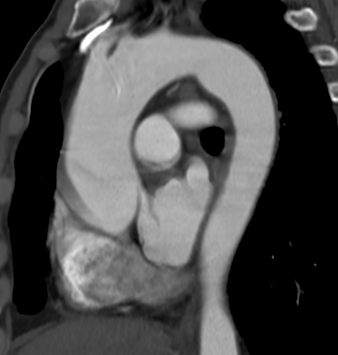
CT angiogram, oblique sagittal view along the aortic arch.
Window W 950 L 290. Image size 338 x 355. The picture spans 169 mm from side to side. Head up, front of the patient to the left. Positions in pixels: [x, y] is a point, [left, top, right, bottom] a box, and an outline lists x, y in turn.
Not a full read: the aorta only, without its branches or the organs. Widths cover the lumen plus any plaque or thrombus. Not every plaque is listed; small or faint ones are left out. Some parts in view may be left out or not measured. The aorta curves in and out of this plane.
FINDINGS
Aorta from the ascending part to the diaphragm outline [151, 36, 204, 38, 236, 48, 258, 68, 271, 100, 270, 158, 217, 281, 237, 354, 201, 354, 199, 329, 207, 286, 204, 234, 236, 147, 235, 121, 225, 102, 197, 75, 175, 77, 154, 91, 132, 123, 133, 167, 66, 166, 74, 103, 94, 44, 109, 43, 109, 56, 117, 46]: single lumen, without dissection or stenosis; this cut does not show the true width, up to about 33 mm wide on this picture.
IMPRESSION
No dissection or stenosis here.